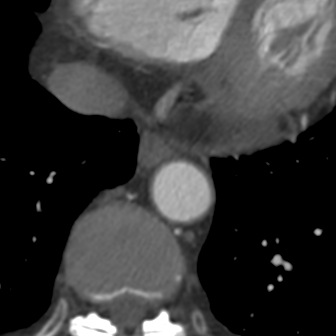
CT angiogram of the aorta, axial slice.
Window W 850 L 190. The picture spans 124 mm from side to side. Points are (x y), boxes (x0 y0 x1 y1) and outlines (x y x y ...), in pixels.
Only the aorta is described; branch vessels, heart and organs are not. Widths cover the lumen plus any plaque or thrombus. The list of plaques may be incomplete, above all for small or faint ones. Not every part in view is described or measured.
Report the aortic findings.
Aorta outline (173 163 192 166 207 183 209 199 205 207 189 218 168 216 155 200 155 180): single lumen, without aneurysm or stenosis, about 20 mm across.